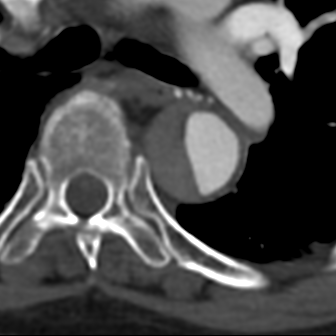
CT angiogram of the chest, axial slice.
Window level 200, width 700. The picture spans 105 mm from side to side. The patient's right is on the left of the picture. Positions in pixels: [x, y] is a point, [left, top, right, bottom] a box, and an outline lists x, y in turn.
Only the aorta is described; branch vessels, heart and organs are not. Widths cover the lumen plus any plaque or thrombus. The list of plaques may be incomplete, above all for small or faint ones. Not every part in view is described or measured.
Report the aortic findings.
Descending thoracic aorta [151, 108, 238, 195]: dissection, about 28 mm across. True lumen: outline [193, 112, 209, 112, 219, 117, 238, 141, 238, 161, 230, 177, 205, 189, 198, 188, 185, 149, 185, 126], on the left side, near 340 HU. False lumen: [170, 158], on the right side, near 90 HU.